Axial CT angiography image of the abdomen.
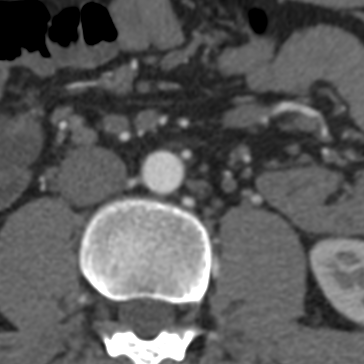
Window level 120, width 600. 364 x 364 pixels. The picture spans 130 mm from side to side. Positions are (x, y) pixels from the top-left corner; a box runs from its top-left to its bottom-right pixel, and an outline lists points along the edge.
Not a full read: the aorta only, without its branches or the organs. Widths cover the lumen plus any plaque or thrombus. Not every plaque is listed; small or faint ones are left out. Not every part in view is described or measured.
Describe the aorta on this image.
Abdominal aorta (144, 154)-(181, 192): normal, measuring 14 by 14 mm.